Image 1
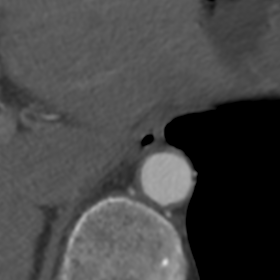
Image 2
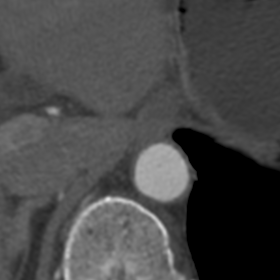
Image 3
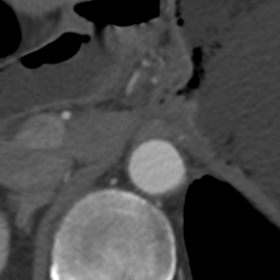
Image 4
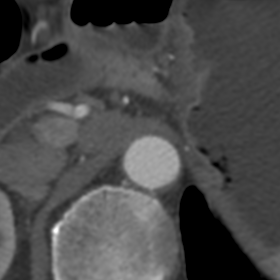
Consecutive axial CT angiogram images running from head to feet.
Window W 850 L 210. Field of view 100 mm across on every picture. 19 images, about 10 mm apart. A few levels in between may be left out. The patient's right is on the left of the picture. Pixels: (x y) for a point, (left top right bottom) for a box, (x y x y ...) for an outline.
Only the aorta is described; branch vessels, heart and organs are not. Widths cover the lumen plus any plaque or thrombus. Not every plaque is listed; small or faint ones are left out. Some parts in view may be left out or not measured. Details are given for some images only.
Image 1. Aorta outline (159 152 180 156 192 172 190 190 176 202 159 204 142 187 142 167 152 154): no aneurysm, dissection or stenosis, diameter about 19 mm.
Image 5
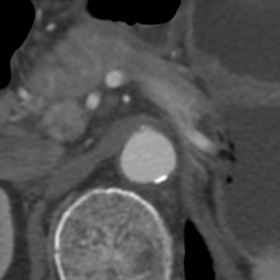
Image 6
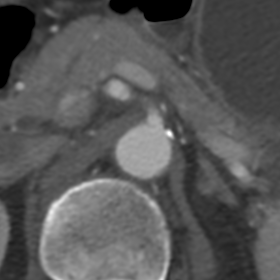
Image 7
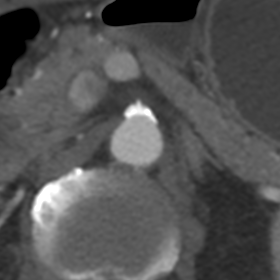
Image 6. Aorta outline (144 122 156 124 175 138 175 149 169 162 152 177 133 176 125 172 116 159 117 142 131 128): not aneurysmal, dissected or narrowed, measuring 22 by 18 mm. Calcified plaque: (169 133), along the left wall.
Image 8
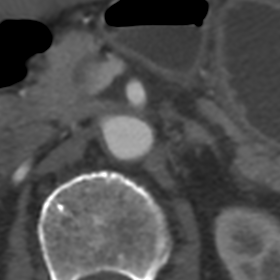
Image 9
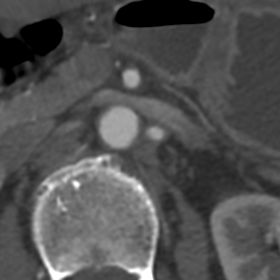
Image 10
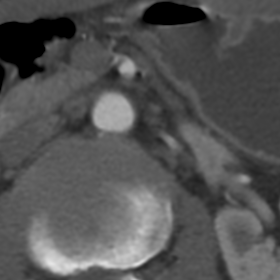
Image 10. Abdominal aorta outline (107 92 124 96 131 105 133 119 123 131 103 131 93 123 93 108): single lumen, without aneurysm or stenosis, diameter about 15 mm.
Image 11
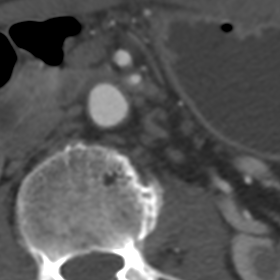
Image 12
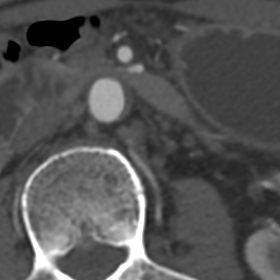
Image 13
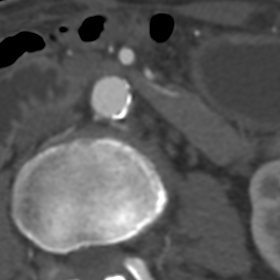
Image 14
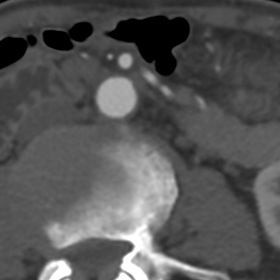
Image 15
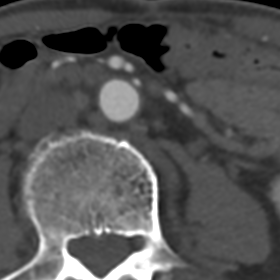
Image 11. Abdominal aorta outline (99 83 113 85 126 100 126 115 114 125 99 125 89 113 89 93): single lumen, without aneurysm or stenosis, 16 x 14 mm.
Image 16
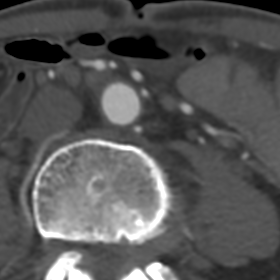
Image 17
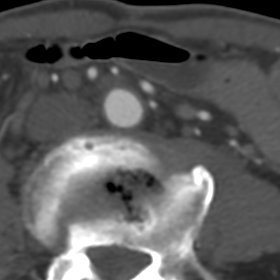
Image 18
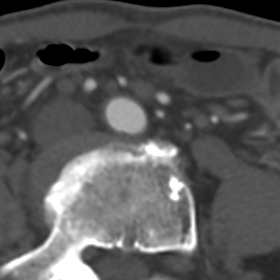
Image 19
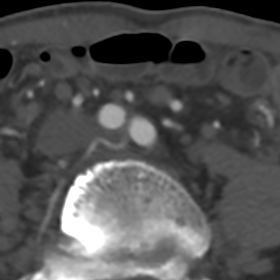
Image 16. Abdominal aorta outline (112 83 128 85 139 98 139 113 129 123 112 123 102 109 102 95): no aneurysm, dissection or stenosis, about 14 mm across.
Impression:
No aneurysm, dissection or stenosis on these images. Atherosclerosis, with calcified plaque.